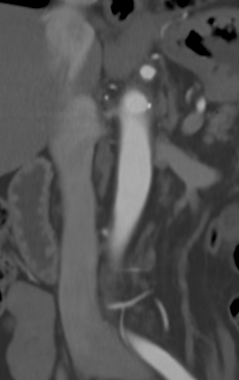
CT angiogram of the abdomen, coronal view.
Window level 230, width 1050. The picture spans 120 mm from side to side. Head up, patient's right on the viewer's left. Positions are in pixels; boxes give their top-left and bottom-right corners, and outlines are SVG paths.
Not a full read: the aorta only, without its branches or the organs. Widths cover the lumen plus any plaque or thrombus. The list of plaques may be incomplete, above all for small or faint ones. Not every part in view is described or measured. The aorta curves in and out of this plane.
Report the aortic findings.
Abdominal aorta outline M131 85H144L146 90L154 94L152 100L143 102L147 104L145 120L150 146V182L139 217L133 224L123 247L118 252H112L108 232H111L114 227L121 145L120 108L122 102L117 99L124 91L129 90Z: not aneurysmal, dissected or narrowed, cut off-center by this plane. Non-calcified wall material: (x=143, y=90), near 60 HU.